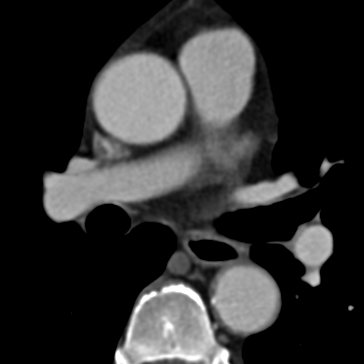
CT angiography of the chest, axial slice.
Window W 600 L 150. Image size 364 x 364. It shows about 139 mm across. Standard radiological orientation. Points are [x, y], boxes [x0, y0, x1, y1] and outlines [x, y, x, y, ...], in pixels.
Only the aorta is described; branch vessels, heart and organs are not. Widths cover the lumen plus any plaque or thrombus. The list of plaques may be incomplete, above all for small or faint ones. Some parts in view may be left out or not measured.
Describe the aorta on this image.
Ascending aorta outline [136, 54, 157, 56, 166, 61, 177, 72, 184, 88, 182, 116, 175, 128, 161, 139, 125, 141, 109, 132, 100, 123, 95, 111, 95, 89, 102, 75, 116, 61]: single lumen, without aneurysm or stenosis, diameter about 34 mm.
Descending aorta outline [233, 267, 258, 269, 277, 290, 275, 310, 270, 319, 261, 328, 249, 333, 234, 333, 227, 329, 216, 318, 211, 304, 211, 287, 215, 279]: single lumen, without aneurysm or stenosis, about 25 mm across. Patent lumen: near 230 HU.